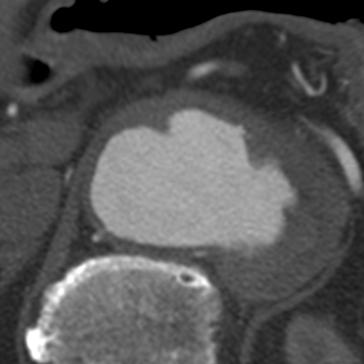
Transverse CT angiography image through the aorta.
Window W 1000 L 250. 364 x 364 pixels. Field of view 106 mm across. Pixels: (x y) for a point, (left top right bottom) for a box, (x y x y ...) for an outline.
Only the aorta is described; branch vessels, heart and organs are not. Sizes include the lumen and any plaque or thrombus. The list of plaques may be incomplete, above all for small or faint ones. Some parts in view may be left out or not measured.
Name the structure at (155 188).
Patent lumen of the aorta.
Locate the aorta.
Outline (166 98 212 98 242 107 292 139 327 174 339 211 336 239 329 255 304 280 283 290 249 290 223 278 205 257 184 248 164 253 131 248 117 241 94 218 85 188 87 161 94 145 127 112).
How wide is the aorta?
Short axis about 50 mm (oblique cut).
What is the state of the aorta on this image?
Aneurysm.
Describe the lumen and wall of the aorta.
Patent lumen: outline (185 109 237 128 247 164 255 169 271 164 288 183 293 197 279 211 281 225 272 241 251 246 244 241 230 246 136 241 116 235 94 211 92 183 108 142 136 128 166 135 170 117), on the right side. Non-calcified wall material: outline (122 238 173 245 175 249 164 253 139 251 123 244), on the right posterior side; (305 236), along the left wall.